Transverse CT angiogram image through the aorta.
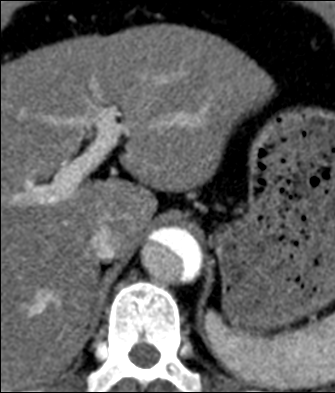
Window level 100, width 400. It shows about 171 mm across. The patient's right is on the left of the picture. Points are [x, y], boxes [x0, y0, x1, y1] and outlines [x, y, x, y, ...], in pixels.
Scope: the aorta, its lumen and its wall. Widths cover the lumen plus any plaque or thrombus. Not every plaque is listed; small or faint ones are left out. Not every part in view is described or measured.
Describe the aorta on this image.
[{"segment": "aorta", "location": "[143, 227, 201, 281]", "finding": "dissected, with a true and a false lumen", "size": "about 30 mm across", "true lumen": "outline [153, 245, 160, 248, 165, 246, 165, 251, 167, 253, 171, 251, 177, 258, 178, 268, 169, 274, 171, 277, 168, 279, 163, 277, 166, 273, 165, 269, 161, 270, 161, 274, 156, 275, 145, 264, 147, 262, 143, 250, 147, 246], on the right posterior side, near 160 HU", "false lumen": "outline [162, 227, 184, 228, 198, 242, 201, 251, 201, 266, 198, 273, 189, 281, 179, 279, 182, 269, 179, 267, 179, 263, 182, 259, 178, 258, 165, 245, 149, 239, 153, 231], on the left anterior side, near 330 HU"}]